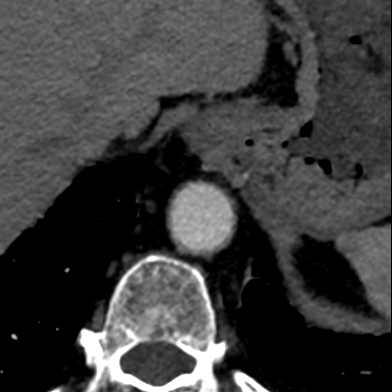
Axial CT angiogram image of the aorta.
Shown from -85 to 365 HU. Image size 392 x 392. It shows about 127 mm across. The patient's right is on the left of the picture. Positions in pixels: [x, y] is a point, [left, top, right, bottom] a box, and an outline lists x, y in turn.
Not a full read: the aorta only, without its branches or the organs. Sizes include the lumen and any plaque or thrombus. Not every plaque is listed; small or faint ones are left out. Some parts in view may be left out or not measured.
Findings:
Aorta [161, 178, 240, 254]: single lumen, without aneurysm or stenosis, diameter about 25 mm. Patent lumen: outline [193, 186, 212, 188, 226, 199, 230, 208, 231, 215, 226, 220, 230, 222, 230, 230, 211, 247, 190, 247, 173, 230, 177, 199, 186, 188, 191, 190]. Non-calcified wall material: [167, 213], on the right side; [225, 193], along the left anterior wall.
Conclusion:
No aneurysm, dissection or stenosis here. Atherosclerosis, with non-calcified plaque or thrombus.